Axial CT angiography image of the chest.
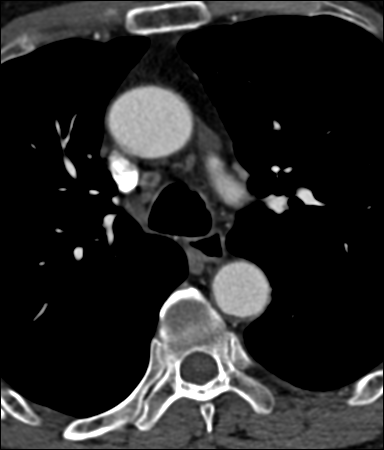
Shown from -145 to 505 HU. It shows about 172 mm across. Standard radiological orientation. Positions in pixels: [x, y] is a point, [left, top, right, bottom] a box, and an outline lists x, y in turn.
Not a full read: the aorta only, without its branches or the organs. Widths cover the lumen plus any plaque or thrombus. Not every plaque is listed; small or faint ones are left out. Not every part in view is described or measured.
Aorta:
Ascending aorta [108, 86, 192, 158]: slightly wide (borderline), with no dissection or stenosis, measuring 38 by 32 mm. Contrast-filled lumen: about 310 HU.
Descending aorta [213, 261, 269, 317]: single lumen, without aneurysm or stenosis, 26 x 25 mm.
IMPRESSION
Borderline calibre of the ascending aorta.